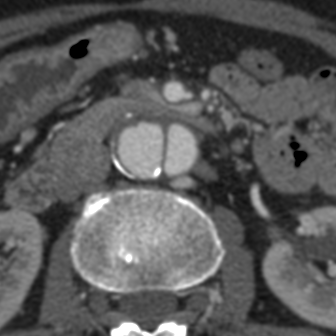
Axial CT angiogram image of the abdomen.
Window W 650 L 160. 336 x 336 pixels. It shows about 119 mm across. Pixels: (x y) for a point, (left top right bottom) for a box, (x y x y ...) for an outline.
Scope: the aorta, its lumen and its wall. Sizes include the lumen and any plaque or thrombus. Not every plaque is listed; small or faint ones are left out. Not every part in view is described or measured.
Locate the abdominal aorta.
(111 113 197 178).
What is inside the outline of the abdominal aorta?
True lumen: (181 149), on the left side, about 280 HU. False lumen: (140 147), on the right side, near 270 HU. Non-calcified wall material: (140 117), on the anterior side, about 60 HU. Wall calcification: (117 164), along the right posterior wall; (157 171), on the posterior side.
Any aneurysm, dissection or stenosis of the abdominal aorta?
Dissection, with two lumens.
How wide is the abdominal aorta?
Measuring 32 by 23 mm.